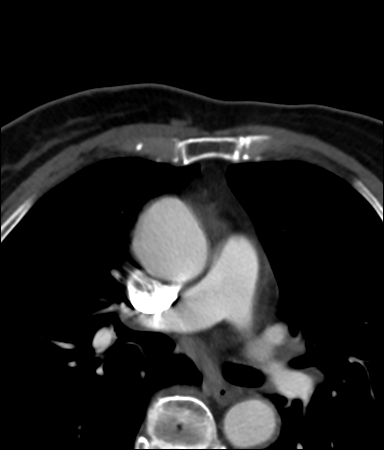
CT angiography of the chest, axial slice.
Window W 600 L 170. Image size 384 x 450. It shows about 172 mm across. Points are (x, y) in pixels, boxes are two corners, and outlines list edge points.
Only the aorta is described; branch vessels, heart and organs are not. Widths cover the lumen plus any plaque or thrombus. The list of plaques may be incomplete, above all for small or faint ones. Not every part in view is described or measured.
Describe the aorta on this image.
Ascending aorta: (138, 198)-(206, 281)
- finding: not aneurysmal, dissected or narrowed
- size: short axis about 30 mm (oblique cut)
Descending thoracic aorta: (225, 399)-(281, 448)
- finding: no aneurysm, dissection or stenosis
- size: partly outside the picture
- lumen: (248, 423), about 270 HU
- non-calcified plaque or thrombus: outline (264, 399) (276, 406) (281, 431) (271, 444) (264, 448) (253, 448) (254, 444) (267, 440) (276, 425) (273, 411), on the left side, near 60 HU